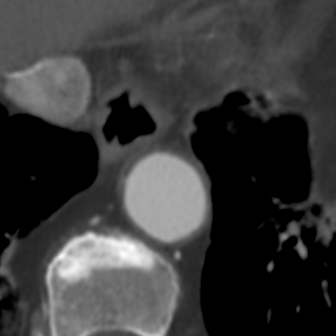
Axial CT angiogram image of the chest.
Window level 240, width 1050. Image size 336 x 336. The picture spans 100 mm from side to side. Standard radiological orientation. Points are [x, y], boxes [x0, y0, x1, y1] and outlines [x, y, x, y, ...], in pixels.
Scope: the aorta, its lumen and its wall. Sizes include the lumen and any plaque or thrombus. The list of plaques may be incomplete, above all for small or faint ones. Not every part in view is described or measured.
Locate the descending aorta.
[124, 152, 206, 241].
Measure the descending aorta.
Diameter about 26 mm.
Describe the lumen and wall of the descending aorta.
Patent lumen: near 410 HU.
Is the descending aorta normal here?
No aneurysm, dissection or stenosis.